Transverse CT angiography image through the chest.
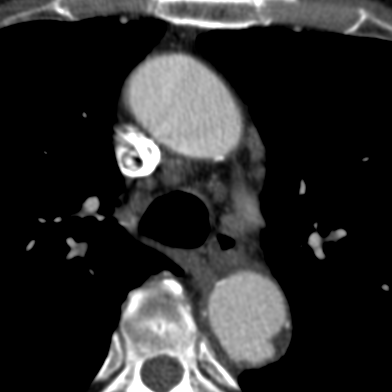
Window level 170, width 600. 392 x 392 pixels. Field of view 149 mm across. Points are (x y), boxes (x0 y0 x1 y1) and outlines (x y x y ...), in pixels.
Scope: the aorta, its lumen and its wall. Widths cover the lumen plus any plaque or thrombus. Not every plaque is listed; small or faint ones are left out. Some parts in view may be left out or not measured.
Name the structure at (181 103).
Contrast-filled lumen of the ascending aorta.
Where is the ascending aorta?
Outline (162 56 193 59 212 73 225 88 239 116 239 137 223 159 191 157 173 150 159 141 134 113 130 105 130 81 148 61).
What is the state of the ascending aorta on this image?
No dissection or stenosis seen; the true width is hard to judge on this cut.
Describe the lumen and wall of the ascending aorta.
Contrast-filled lumen: about 280 HU.
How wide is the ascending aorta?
About 33 mm wide, cut at a slant.
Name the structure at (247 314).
Contrast-filled lumen of the descending aorta.
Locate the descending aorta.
Outline (242 271 267 278 280 293 285 312 285 321 269 339 271 353 258 362 234 359 221 345 212 325 203 318 203 310 208 306 215 284).
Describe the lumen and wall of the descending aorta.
Contrast-filled lumen: about 260 HU.
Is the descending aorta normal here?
Mild dilatation; no dissection or stenosis.
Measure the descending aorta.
Measuring 34 by 29 mm.